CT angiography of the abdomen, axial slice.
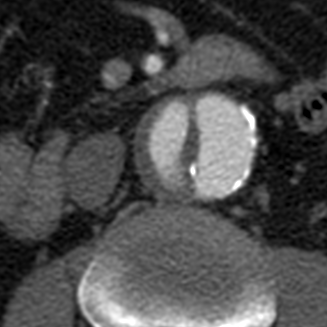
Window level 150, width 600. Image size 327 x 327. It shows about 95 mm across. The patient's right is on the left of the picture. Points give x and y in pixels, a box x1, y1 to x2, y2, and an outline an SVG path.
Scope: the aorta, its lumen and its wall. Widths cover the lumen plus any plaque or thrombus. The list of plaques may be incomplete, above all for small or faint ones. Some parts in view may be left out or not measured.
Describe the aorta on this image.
Abdominal aorta x1=136 y1=90 x2=257 y2=202: dissected, with a true and a false lumen, diameter about 34 mm. True lumen: outline M208 95L224 97L241 106L248 130L255 131L257 139L250 167L222 197H199L190 177L200 149L196 102Z, along the left wall, near 270 HU. False lumen: (x=168, y=136), on the right side, near 270 HU. Non-calcified plaque or thrombus: outline M180 90L205 92L195 102L193 118L199 129L197 158H189L185 169L179 166L193 119L179 101L160 112L147 144L164 180L181 184L185 175L193 181V202L160 193L136 157V134L145 114Z, along the right wall. Calcified plaque: (x=192, y=170), along the posterior wall; (x=237, y=184), along the left posterior wall; (x=251, y=119), along the left anterior wall.